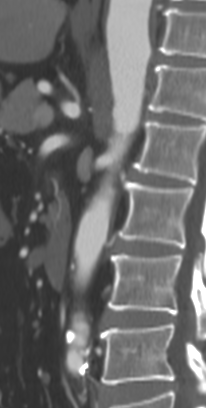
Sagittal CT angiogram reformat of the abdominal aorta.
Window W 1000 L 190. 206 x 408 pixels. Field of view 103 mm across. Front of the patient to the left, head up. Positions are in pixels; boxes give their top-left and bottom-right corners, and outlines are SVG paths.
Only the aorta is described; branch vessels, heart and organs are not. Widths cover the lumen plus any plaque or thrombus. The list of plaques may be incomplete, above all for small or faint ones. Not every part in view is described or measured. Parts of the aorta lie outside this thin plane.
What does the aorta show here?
Aorta from the descending thoracic part to the abdominal part: outline M110 0H152L148 15L151 48L148 62L152 64L154 82L147 103L141 106L139 122L129 135L115 169H108L102 163L109 139L115 133L106 47Z
- finding: no aneurysm, dissection or stenosis
- size: up to about 22 mm wide on this picture
- non-calcified plaque or thrombus: outline M149 63L152 64L154 82L147 98L148 101L143 104L146 71Z, about 60 HU
Abdominal aorta: outline M105 181H110L114 191L109 213V217L113 219L112 229L108 230L105 242L87 279L78 280V266L72 264L76 261L73 253L79 221L94 196L100 192Z
- finding: no aneurysm, dissection or stenosis
- size: up to about 15 mm wide on this picture
Abdominal aorta: outline M74 320H84L88 325V332L85 336L89 345L88 361L82 364H67V356L64 354L67 349L66 332L74 326Z
- finding: no aneurysm, dissection or stenosis
- size: cut off-center by this plane
- lumen: (x=74, y=355)
- wall calcification: (x=70, y=336); (x=81, y=364)